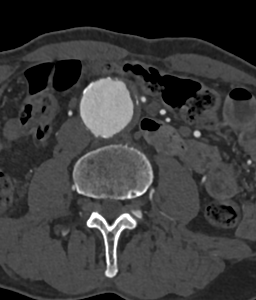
Axial CT angiogram image of the abdomen.
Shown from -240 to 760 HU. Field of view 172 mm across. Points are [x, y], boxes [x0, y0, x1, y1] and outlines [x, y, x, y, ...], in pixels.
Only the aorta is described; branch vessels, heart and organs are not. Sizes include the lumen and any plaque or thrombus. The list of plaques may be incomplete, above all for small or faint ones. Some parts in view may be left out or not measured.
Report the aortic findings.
Abdominal aorta: [78, 77, 138, 138]
- finding: aneurysmal dilatation
- size: measuring 42 by 40 mm
- patent lumen: about 410 HU
- non-calcified wall material: outline [127, 82, 136, 93, 138, 113, 134, 124, 127, 131, 120, 133, 119, 132, 131, 121, 134, 112, 134, 104, 126, 86], along the left wall
- wall calcification: [85, 90], along the right anterior wall; [104, 135], on the posterior side